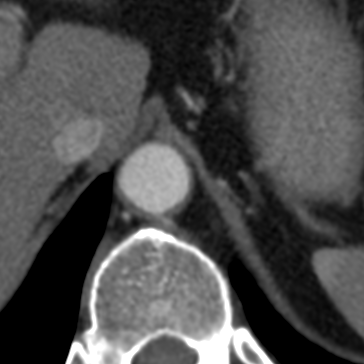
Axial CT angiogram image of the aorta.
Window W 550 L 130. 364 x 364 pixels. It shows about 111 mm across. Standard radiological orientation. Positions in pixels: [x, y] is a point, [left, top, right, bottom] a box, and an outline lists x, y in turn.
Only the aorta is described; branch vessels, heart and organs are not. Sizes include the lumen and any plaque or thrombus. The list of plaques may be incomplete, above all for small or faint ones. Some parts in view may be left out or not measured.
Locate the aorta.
[117, 144, 189, 216].
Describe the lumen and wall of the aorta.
Lumen: about 230 HU.
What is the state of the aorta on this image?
Not aneurysmal, dissected or narrowed.
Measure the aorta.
Measuring 22 by 22 mm.